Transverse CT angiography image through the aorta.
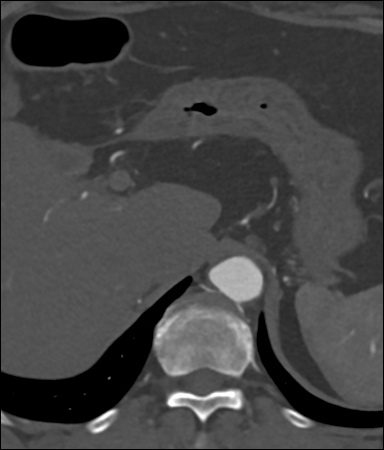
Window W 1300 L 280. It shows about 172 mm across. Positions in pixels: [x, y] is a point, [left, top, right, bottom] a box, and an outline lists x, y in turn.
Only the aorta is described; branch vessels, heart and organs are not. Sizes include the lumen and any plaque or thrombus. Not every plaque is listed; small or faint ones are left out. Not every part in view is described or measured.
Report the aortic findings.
Aorta outline [224, 255, 254, 257, 257, 260, 261, 284, 255, 296, 234, 300, 212, 281, 212, 264]: no aneurysm, dissection or stenosis, 24 x 20 mm. Contrast-filled lumen: about 520 HU.